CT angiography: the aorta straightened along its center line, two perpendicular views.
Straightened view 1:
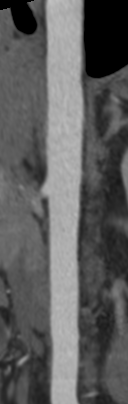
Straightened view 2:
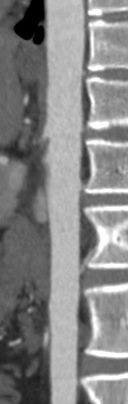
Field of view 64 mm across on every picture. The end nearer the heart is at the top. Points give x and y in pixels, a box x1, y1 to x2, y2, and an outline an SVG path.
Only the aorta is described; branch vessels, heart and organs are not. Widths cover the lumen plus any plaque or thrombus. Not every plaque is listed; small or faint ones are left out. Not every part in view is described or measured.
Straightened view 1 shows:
Aorta from the diaphragm to the abdominal part x1=42 y1=0 x2=82 y2=403: normal, up to about 17 mm wide on this picture.
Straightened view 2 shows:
Aorta from the diaphragm to the abdominal part x1=43 y1=0 x2=84 y2=403: unremarkable, greatest width here about 18 mm.
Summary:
Normal aorta here.